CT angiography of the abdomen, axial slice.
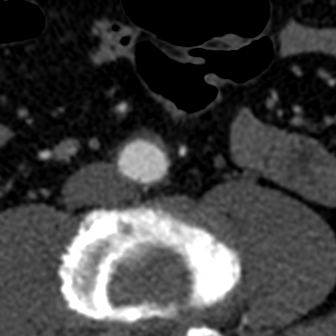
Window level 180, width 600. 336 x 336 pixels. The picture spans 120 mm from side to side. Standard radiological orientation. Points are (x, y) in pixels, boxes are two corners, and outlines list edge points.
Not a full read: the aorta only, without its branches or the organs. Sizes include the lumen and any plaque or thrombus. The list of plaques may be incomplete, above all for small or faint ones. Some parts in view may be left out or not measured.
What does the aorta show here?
Abdominal aorta outline (137, 141) (145, 141) (163, 153) (165, 172) (159, 178) (135, 180) (119, 168) (121, 153): no aneurysm, dissection or stenosis, measuring 17 by 14 mm. Lumen: about 300 HU.